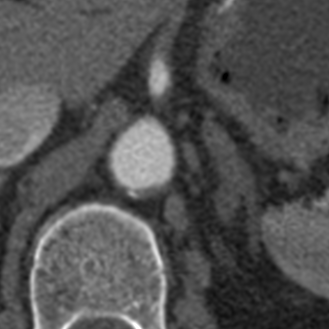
CT angiogram of the aorta, axial slice.
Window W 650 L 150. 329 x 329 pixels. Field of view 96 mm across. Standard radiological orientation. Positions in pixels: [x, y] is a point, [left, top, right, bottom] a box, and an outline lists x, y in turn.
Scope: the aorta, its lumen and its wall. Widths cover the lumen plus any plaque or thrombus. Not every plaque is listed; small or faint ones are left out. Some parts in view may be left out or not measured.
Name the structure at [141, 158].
Contrast-filled lumen of the aorta.
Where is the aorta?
Outline [140, 120, 154, 120, 162, 128, 171, 146, 173, 165, 168, 181, 154, 195, 128, 199, 112, 181, 110, 152].
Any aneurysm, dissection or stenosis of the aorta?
No aneurysm, dissection or stenosis.
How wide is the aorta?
Short axis about 18 mm (oblique cut).
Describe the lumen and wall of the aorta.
Contrast-filled lumen: about 280 HU.